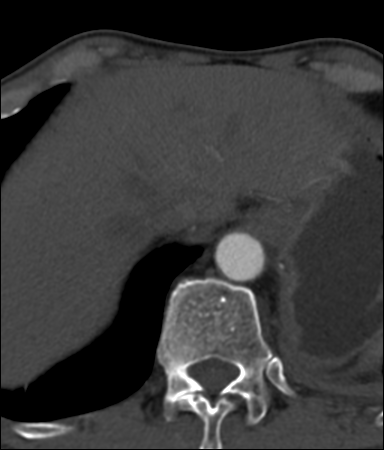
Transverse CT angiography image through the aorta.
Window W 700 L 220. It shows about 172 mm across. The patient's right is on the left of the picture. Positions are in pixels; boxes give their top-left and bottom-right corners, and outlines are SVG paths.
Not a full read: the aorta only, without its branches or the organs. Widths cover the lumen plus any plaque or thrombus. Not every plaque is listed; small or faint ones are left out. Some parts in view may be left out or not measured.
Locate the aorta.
x1=218 y1=234 x2=261 y2=279.
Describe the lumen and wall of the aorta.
Patent lumen: near 320 HU.
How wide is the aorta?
Diameter about 20 mm.
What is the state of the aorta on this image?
No aneurysm, dissection or stenosis.